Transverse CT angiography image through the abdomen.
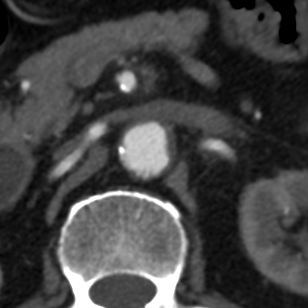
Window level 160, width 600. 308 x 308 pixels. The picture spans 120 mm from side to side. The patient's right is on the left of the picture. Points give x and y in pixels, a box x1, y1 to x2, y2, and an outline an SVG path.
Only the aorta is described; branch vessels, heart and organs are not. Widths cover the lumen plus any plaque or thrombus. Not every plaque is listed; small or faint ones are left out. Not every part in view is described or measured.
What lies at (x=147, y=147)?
Lumen of the abdominal aorta.
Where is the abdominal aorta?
Outline M138 119L160 122L174 143V157L170 164L155 176H138L125 164L119 151L121 134Z.
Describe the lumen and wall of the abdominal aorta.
Lumen: (x=147, y=147), near 320 HU. Non-calcified wall material: (x=139, y=123), on the anterior side; outline M165 130L174 143L171 161L166 157L164 148Z, on the left side. Calcified plaque: (x=121, y=150), along the right wall.
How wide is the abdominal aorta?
23 x 21 mm.
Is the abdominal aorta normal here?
Not aneurysmal, dissected or narrowed.